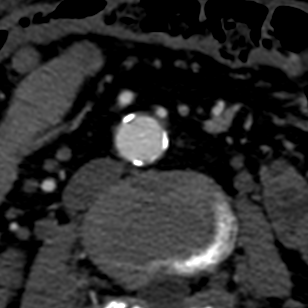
CT angiography of the abdomen, axial slice.
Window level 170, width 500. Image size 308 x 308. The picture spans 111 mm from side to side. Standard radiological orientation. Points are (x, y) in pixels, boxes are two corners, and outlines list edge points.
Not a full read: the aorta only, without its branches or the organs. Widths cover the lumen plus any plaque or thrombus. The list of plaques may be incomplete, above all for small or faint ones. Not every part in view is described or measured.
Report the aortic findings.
Abdominal aorta outline (151, 111) (159, 111) (166, 116) (168, 147) (151, 164) (129, 164) (113, 146) (113, 128) (125, 114): not aneurysmal, dissected or narrowed, diameter about 21 mm. Patent lumen: outline (137, 116) (149, 116) (161, 126) (162, 152) (156, 157) (132, 159) (119, 154) (115, 144) (117, 128). Non-calcified wall material: (159, 117), on the left anterior side, near 80 HU. Calcified plaque: (128, 118), along the right anterior wall; (137, 162), on the posterior side; (165, 142), along the left wall.